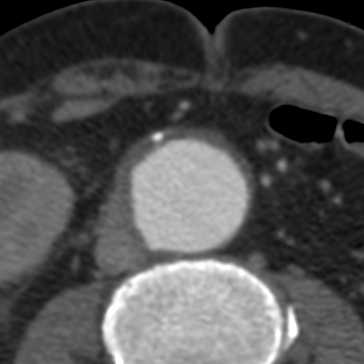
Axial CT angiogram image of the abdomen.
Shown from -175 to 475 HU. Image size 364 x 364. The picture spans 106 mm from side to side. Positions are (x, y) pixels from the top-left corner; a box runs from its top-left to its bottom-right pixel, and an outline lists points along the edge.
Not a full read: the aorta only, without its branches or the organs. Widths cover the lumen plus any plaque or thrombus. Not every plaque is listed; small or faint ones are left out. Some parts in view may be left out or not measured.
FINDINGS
Abdominal aorta outline (176, 126) (202, 129) (220, 138) (234, 152) (243, 170) (243, 217) (229, 238) (209, 249) (153, 249) (132, 226) (123, 208) (120, 182) (132, 152) (153, 129): aneurysm, measuring 38 by 37 mm. Contrast-filled lumen: about 280 HU. Non-calcified plaque or thrombus: outline (143, 141) (151, 153) (131, 170) (133, 217) (129, 218) (123, 208) (120, 182) (125, 163), on the right side; outline (176, 126) (209, 131) (234, 152) (234, 157) (197, 139) (171, 139) (159, 144) (162, 133), along the anterior wall.
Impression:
Aneurysm of the abdominal aorta. Non-calcified plaque or thrombus.